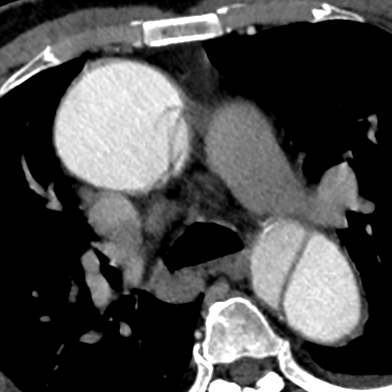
Axial CT angiography image of the chest.
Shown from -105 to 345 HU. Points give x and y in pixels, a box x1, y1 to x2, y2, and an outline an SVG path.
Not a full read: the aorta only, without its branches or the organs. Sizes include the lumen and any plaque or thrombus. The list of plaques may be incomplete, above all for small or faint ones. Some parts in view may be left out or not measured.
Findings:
Ascending aorta x1=55 y1=58 x2=190 y2=193: dissection. True lumen: outline M165 165L168 177L164 183L155 187L152 184L153 177Z, on the left posterior side; outline M182 116L188 124L190 147L188 157L182 163L180 171L174 175L171 173L173 164L168 160L167 143L173 125Z, on the left side. False lumen: (x=111, y=139), near 290 HU.
Descending aorta x1=250 y1=218 x2=367 y2=344: dissection. True lumen: outline M295 220L309 229L275 271V281L283 297V304L277 310L254 291L250 273L252 254L266 232L282 224H293Z, along the right anterior wall, near 220 HU. False lumen: outline M310 228L337 245L353 273L359 293V323L348 334L330 344L308 340L288 324L285 319L284 297L276 281V271Z, along the left posterior wall, near 280 HU. Non-calcified plaque or thrombus: (x=363, y=312), on the left posterior side, near 20 HU.
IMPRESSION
Dissection of the ascending aorta and descending aorta.